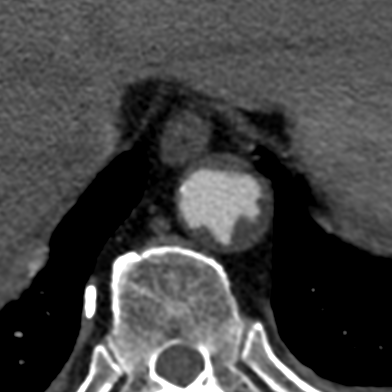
Axial CT angiography image of the aorta.
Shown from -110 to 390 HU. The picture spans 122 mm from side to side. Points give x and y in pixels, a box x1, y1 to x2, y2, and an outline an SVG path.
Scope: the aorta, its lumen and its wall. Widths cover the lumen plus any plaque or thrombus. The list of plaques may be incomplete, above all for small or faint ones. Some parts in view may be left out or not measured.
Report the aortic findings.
Aorta x1=175 y1=154 x2=273 y2=254: mild dilatation, measuring 31 by 30 mm. Patent lumen: (x=213, y=199), about 230 HU. Non-calcified wall material: (x=245, y=232), around most of the circumference, about 20 HU.